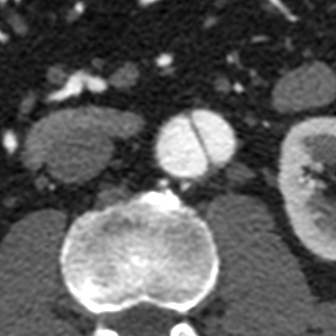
Transverse CT angiography image through the abdomen.
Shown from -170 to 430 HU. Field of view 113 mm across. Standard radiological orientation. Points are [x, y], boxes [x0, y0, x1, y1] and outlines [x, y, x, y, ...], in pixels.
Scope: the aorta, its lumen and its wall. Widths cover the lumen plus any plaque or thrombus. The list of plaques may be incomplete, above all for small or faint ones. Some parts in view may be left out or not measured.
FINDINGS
Abdominal aorta [156, 110, 234, 182]: dissected, with a true and a false lumen, measuring 28 by 23 mm. True lumen: outline [194, 110, 214, 112, 230, 126, 234, 134, 234, 152, 222, 166, 210, 162, 200, 132, 189, 117], on the left anterior side, near 380 HU. False lumen: outline [180, 114, 185, 114, 197, 128, 209, 160, 207, 171, 199, 178, 182, 180, 172, 176, 156, 158, 160, 128], along the right wall, about 380 HU.
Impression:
Dissection of the abdominal aorta.